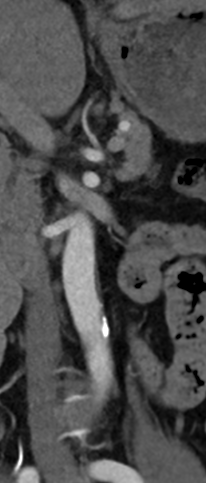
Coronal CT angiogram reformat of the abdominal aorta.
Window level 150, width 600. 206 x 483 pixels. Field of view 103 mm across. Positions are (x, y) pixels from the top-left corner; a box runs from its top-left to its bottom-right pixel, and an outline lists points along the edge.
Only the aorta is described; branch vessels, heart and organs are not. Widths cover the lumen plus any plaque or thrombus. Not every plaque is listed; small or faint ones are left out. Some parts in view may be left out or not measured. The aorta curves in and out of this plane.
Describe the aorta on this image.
Abdominal aorta outline (77, 213) (82, 213) (89, 223) (99, 284) (99, 289) (94, 291) (102, 301) (98, 305) (98, 314) (105, 317) (108, 327) (104, 346) (110, 377) (104, 391) (98, 391) (96, 387) (88, 357) (90, 347) (84, 345) (65, 289) (64, 254) (71, 230) (65, 228) (64, 220): not aneurysmal, dissected or narrowed, greatest width here about 17 mm. Non-calcified wall material: (96, 281), near 30 HU. Wall calcification: (105, 330).